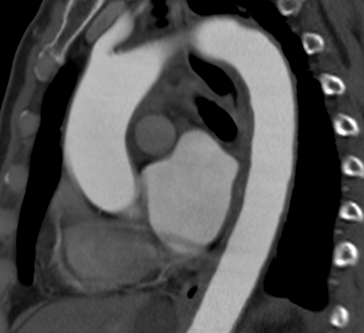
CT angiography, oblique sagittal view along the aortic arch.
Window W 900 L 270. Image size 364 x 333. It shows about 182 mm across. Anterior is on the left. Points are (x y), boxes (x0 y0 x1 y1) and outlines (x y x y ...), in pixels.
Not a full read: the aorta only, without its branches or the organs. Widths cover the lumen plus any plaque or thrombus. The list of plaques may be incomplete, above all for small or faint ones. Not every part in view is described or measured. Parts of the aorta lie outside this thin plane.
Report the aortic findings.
Ascending aorta outline (121 36 127 37 114 49 116 51 130 51 149 42 162 40 171 42 173 46 171 54 164 61 161 72 136 106 127 124 125 145 137 187 78 187 65 165 63 147 70 107 88 64 92 46 114 41): single lumen, without aneurysm or stenosis, up to about 32 mm wide on this picture.
Aorta from the arch to the diaphragm outline (213 16 233 18 242 26 260 31 274 44 284 59 288 68 294 101 292 170 283 210 268 254 231 331 186 332 237 222 251 165 254 123 249 89 232 65 225 60 206 57 197 50 192 42 192 31 195 27): no aneurysm, dissection or stenosis, up to about 23 mm wide on this picture.